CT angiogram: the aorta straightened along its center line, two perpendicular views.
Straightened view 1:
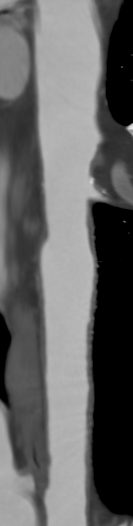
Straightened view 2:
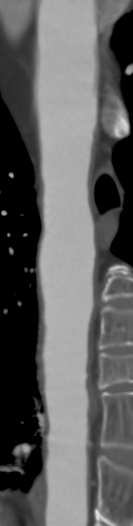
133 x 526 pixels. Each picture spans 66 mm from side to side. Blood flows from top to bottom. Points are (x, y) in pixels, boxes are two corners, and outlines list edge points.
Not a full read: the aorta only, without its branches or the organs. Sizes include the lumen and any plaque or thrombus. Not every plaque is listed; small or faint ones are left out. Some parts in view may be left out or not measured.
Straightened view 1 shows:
Aorta from the ascending part to the descending thoracic part: outline (36, 0) (93, 0) (99, 24) (101, 73) (95, 117) (101, 140) (89, 166) (94, 188) (87, 205) (88, 237) (96, 262) (91, 324) (86, 332) (85, 525) (47, 525) (44, 502) (50, 456) (39, 259) (48, 235) (38, 134)
- finding: single lumen, without aneurysm or stenosis
- size: greatest width here about 33 mm
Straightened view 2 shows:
Aorta from the ascending part to the descending thoracic part: outline (37, 0) (97, 1) (97, 119) (87, 179) (95, 256) (93, 307) (85, 365) (88, 402) (86, 525) (46, 525) (45, 522) (49, 421) (42, 360) (45, 324) (41, 305) (44, 303) (38, 298) (41, 294) (38, 267) (44, 220) (41, 151) (34, 97)
- finding: not aneurysmal, dissected or narrowed
- size: up to about 31 mm wide on this picture
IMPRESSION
No aneurysm, dissection or stenosis here.